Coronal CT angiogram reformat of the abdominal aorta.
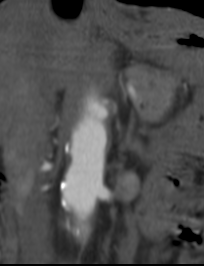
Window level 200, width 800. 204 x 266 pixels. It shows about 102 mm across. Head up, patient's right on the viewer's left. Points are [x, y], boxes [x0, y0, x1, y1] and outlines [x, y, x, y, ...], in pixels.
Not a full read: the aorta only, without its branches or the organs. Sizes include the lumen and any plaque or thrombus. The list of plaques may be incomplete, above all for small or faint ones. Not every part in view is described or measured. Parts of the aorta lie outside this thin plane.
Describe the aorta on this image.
Abdominal aorta: outline [78, 96, 118, 98, 118, 112, 107, 112, 101, 121, 106, 138, 101, 180, 105, 191, 94, 213, 95, 239, 86, 244, 74, 239, 70, 214, 61, 202, 61, 182, 67, 174, 65, 149, 85, 115, 72, 112, 72, 98]
- finding: single lumen, without aneurysm or stenosis
- size: only partly in this plane
- contrast-filled lumen: [86, 169], about 360 HU
- non-calcified plaque or thrombus: outline [78, 96, 89, 97, 85, 112, 72, 111, 72, 99]; outline [97, 198, 101, 199, 101, 206, 94, 213, 95, 238, 87, 240, 85, 244, 79, 244, 74, 238, 80, 232, 79, 226, 71, 222, 68, 211, 72, 208, 77, 217, 83, 220, 94, 208]
- calcified plaque: [63, 185]; [64, 203]